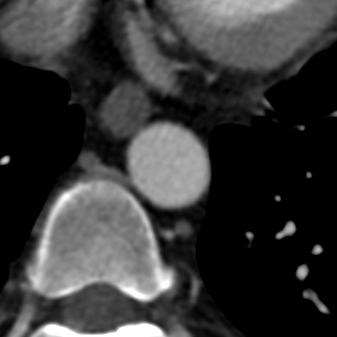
CT angiography of the chest, axial slice.
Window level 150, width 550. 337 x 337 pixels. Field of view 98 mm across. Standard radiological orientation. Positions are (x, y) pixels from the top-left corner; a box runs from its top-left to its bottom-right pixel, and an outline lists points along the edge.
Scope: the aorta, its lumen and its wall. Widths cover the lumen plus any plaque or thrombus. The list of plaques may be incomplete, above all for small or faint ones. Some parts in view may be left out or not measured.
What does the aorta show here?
Descending aorta (130, 126)-(205, 204): not aneurysmal, dissected or narrowed, 25 x 21 mm.